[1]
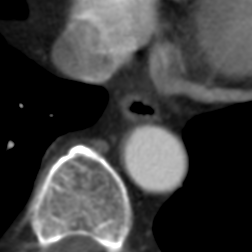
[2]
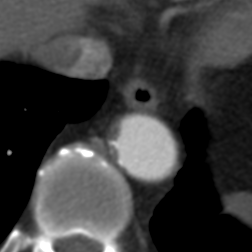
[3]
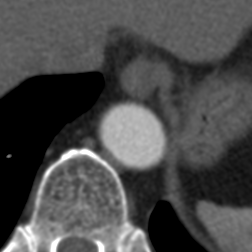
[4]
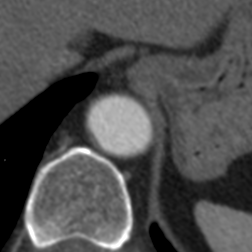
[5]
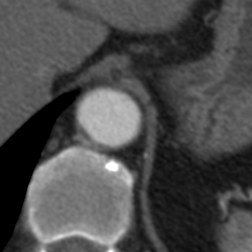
CT angiography of the aorta, axial stack going downward.
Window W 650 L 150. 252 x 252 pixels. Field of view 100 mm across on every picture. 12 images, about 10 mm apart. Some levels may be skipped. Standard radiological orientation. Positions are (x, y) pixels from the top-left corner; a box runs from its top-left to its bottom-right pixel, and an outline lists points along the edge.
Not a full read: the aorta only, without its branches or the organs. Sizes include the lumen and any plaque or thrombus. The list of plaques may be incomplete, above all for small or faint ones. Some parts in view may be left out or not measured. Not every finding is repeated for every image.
Image 2. Descending thoracic aorta (109, 114)-(174, 177): not aneurysmal, dissected or narrowed, about 22 mm wide, cut at a slant. Non-calcified wall material: (116, 130), on the right anterior side.
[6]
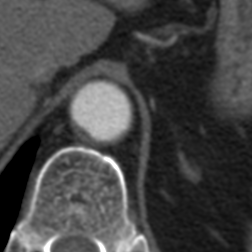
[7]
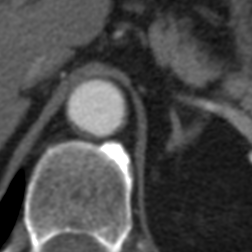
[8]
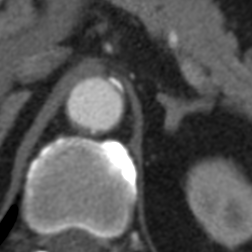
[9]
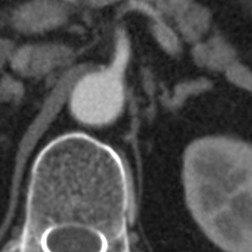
Image 7. Aorta (70, 82)-(122, 137): no aneurysm, dissection or stenosis, 22 x 21 mm. Non-calcified wall material: (84, 132), on the right posterior side.
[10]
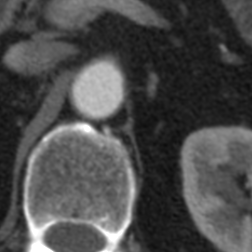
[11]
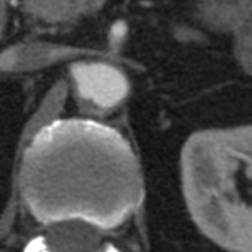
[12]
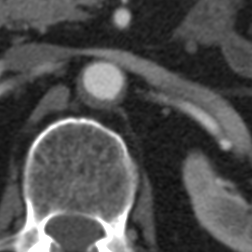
Image 12. Abdominal aorta (77, 64)-(122, 105): not aneurysmal, dissected or narrowed, diameter about 18 mm. Lumen: (103, 80). Non-calcified wall material: (90, 97), along the right posterior wall.
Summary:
No aneurysm, dissection or stenosis on these images. Atherosclerosis, with non-calcified plaque or thrombus.